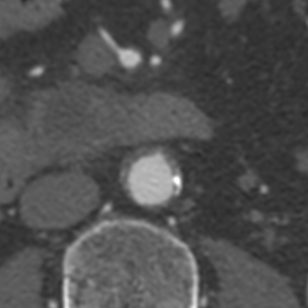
CT angiography of the abdomen, axial slice.
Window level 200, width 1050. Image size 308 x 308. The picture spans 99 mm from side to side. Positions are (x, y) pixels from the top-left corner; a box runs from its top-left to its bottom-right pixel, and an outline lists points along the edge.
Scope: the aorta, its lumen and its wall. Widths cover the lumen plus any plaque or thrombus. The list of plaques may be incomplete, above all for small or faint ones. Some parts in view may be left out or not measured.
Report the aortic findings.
Abdominal aorta: (120, 148)-(182, 201)
- finding: no aneurysm, dissection or stenosis
- size: 21 x 17 mm
- patent lumen: outline (156, 156) (167, 166) (172, 190) (158, 201) (140, 201) (131, 188) (131, 173) (140, 160)
- non-calcified plaque or thrombus: outline (135, 148) (163, 148) (167, 155) (144, 157) (129, 170) (122, 166) (122, 161), along the right anterior wall, about 70 HU
- wall calcification: (176, 180), on the left side